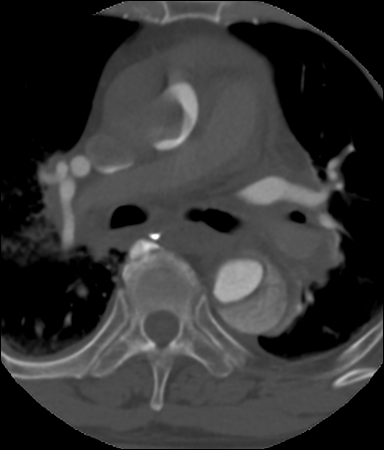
CT angiography of the chest, axial slice.
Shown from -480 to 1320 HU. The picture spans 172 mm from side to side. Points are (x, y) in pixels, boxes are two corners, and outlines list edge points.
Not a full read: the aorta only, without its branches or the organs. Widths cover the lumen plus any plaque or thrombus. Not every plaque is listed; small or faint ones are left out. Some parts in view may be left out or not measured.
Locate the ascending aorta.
Outline (147, 56) (165, 57) (179, 63) (195, 79) (203, 102) (200, 125) (191, 140) (176, 152) (156, 158) (134, 155) (119, 146) (108, 134) (101, 112) (102, 93) (113, 73) (125, 63).
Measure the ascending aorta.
46 x 46 mm.
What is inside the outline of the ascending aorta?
True lumen: outline (174, 135) (178, 135) (176, 147) (160, 150) (153, 146) (155, 141), on the posterior side; outline (176, 81) (189, 84) (197, 98) (197, 119) (187, 136) (180, 135) (185, 112) (175, 99) (166, 94) (170, 85), on the left side. False lumen: (135, 108), near 60 HU.
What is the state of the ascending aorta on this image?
Dissection, with two lumens.
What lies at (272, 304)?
False lumen of the descending thoracic aorta.
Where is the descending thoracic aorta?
Outline (254, 252) (266, 252) (280, 257) (293, 269) (299, 281) (300, 299) (296, 312) (284, 326) (272, 332) (243, 332) (231, 326) (222, 317) (221, 304) (213, 294) (219, 269) (228, 261).
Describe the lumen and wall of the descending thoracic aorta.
True lumen: (237, 279), along the right anterior wall, about 670 HU. False lumen: (272, 304), on the left posterior side, near 270 HU.
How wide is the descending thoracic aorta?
Diameter about 38 mm.
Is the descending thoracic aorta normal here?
Dissection, with two lumens.
The ascending aorta is involved: Stanford type A.